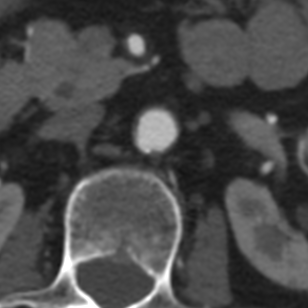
Axial CT angiography image of the abdomen.
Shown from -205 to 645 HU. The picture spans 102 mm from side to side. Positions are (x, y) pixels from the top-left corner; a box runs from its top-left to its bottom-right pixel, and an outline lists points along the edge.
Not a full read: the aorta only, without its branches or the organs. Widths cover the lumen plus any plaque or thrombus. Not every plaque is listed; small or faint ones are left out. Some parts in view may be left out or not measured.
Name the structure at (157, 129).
Lumen of the abdominal aorta.
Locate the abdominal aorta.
Outline (147, 110) (164, 110) (175, 120) (177, 134) (162, 151) (141, 151) (135, 143) (139, 118).
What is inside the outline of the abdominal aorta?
Lumen: near 400 HU.
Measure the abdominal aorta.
About 14 mm across.
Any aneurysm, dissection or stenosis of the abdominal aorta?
No aneurysm, dissection or stenosis.